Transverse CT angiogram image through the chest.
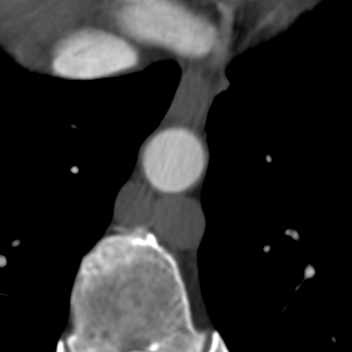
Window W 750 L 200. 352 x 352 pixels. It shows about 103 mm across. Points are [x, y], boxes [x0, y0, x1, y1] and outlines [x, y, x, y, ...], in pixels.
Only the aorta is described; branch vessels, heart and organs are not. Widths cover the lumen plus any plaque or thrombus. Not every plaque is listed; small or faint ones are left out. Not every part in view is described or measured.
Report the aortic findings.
Descending aorta outline [165, 131, 185, 131, 200, 146, 202, 167, 179, 190, 162, 190, 146, 174, 146, 150]: normal, about 17 mm across. Lumen: near 360 HU.